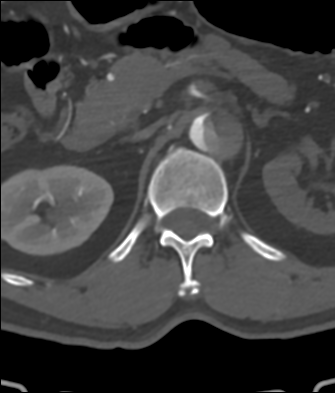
Axial CT angiography image of the aorta.
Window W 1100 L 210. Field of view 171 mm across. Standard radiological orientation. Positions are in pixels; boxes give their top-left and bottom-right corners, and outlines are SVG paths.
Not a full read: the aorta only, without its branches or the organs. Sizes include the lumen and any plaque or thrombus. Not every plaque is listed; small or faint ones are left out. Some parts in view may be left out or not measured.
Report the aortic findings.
Aorta outline M212 110L227 111L236 118L241 128V139L236 150L222 158H215L201 150L190 138V127L193 120Z: dissection, measuring 27 by 24 mm. True lumen: outline M202 114L207 115L203 120L206 130L203 133L207 147L205 150L199 148L190 138V127L193 120Z, on the right side, near 480 HU. False lumen: outline M212 110L227 111L236 118L241 128V139L236 150L222 158H215L206 152L208 147L204 133L211 131L204 126V120L208 116V112Z, about 60 HU.